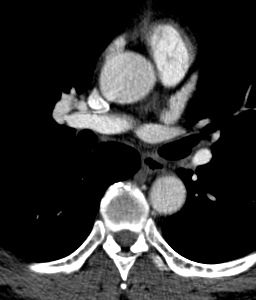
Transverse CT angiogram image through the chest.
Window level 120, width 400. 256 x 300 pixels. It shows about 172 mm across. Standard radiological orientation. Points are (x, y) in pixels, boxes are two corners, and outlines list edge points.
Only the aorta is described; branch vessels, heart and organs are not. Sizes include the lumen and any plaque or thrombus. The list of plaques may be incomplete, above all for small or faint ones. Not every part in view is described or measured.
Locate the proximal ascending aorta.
(100, 51)-(154, 102).
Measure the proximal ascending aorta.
Measuring 37 by 34 mm.
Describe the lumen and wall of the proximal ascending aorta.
Lumen: about 200 HU.
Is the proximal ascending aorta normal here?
Borderline calibre; not dissected or narrowed.
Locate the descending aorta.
(148, 174)-(186, 212).
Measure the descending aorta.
27 x 26 mm.
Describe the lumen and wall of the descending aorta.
Lumen: outline (169, 176) (181, 182) (184, 189) (184, 196) (182, 202) (175, 210) (160, 212) (153, 206) (151, 192) (159, 179). Non-calcified wall material: (150, 189), along the right anterior wall.
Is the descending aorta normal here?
No aneurysm, dissection or stenosis.